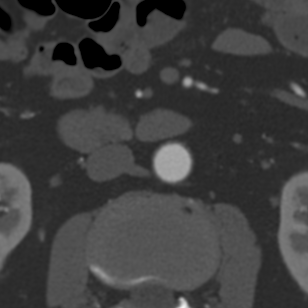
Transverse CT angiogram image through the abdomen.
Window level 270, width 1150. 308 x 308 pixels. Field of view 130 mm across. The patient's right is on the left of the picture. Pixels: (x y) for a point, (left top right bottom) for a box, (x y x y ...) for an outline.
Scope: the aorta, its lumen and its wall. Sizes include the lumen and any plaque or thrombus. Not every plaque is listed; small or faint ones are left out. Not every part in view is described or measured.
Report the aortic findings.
Abdominal aorta: outline (176 142 186 145 191 166 181 179 165 181 155 171 154 158 161 147)
- finding: no aneurysm, dissection or stenosis
- size: 17 x 16 mm
- lumen: about 430 HU